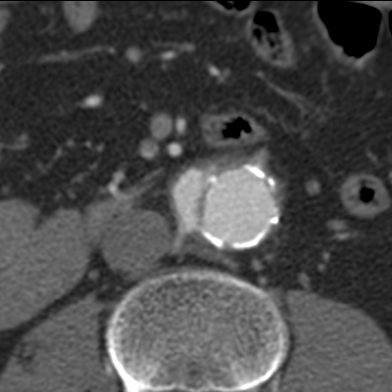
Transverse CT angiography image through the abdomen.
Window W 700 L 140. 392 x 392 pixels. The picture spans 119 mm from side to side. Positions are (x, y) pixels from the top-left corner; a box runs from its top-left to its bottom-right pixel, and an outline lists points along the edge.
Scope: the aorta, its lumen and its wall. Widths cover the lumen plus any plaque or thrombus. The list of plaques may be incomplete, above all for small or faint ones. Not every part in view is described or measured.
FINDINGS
Abdominal aorta outline (210, 154) (234, 156) (270, 174) (279, 220) (257, 245) (214, 252) (181, 228) (174, 208) (174, 185) (194, 161): dissected, with a true and a false lumen, diameter about 31 mm. True lumen: outline (243, 165) (264, 178) (267, 187) (274, 188) (273, 215) (270, 225) (254, 239) (225, 246) (203, 227) (203, 201) (215, 176), on the left side. False lumen: outline (192, 168) (202, 175) (197, 199) (200, 227) (186, 232) (176, 209) (174, 186), along the right wall, near 270 HU. Non-calcified wall material: (223, 162), on the anterior side, near 50 HU. Wall calcification: (208, 236), along the right posterior wall; (271, 182), along the left anterior wall; (274, 220), on the left side.
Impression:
Dissection of the abdominal aorta. Calcified plaque.